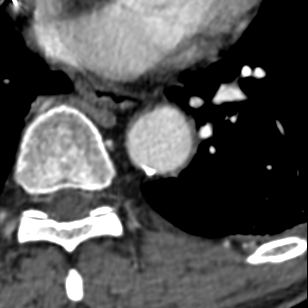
Transverse CT angiography image through the chest.
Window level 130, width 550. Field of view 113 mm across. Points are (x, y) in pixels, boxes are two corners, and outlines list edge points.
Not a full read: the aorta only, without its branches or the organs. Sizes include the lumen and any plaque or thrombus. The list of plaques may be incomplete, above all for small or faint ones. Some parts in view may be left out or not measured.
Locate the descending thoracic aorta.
(129, 109)-(193, 174).
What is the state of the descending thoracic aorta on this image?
Not aneurysmal, dissected or narrowed.
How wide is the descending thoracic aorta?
25 x 23 mm.
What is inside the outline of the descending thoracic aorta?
Patent lumen: about 280 HU. Wall calcification: (150, 171), on the right posterior side.